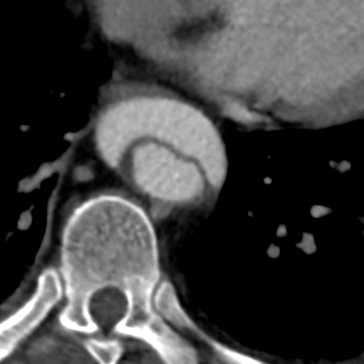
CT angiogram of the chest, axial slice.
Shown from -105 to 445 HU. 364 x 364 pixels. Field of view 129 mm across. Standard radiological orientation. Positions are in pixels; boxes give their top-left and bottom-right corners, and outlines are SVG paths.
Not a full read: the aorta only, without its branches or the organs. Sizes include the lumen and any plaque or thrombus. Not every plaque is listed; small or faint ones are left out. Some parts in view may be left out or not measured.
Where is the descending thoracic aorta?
x1=99 y1=100 x2=224 y2=210.
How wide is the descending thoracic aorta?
About 36 mm wide, cut at a slant.
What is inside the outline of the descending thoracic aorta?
True lumen: outline M151 143L166 149L176 160L194 165L201 180L200 187L190 197L164 199L152 195L137 182L135 153L139 147Z, on the posterior side, near 270 HU. False lumen: outline M131 100H171L200 113L217 135L223 154V175L219 182H212L201 161L183 146L149 133L132 138L122 148L117 162L110 163L99 147V125L111 109Z, along the anterior wall, about 270 HU. Non-calcified plaque or thrombus: outline M145 134L195 156L219 191L192 210L160 205L156 196L190 198L202 179L194 163H184L164 146L150 142L134 153V176L151 197L137 195L123 181L118 157L132 139Z, along the posterior wall.
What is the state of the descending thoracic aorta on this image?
Dissection.